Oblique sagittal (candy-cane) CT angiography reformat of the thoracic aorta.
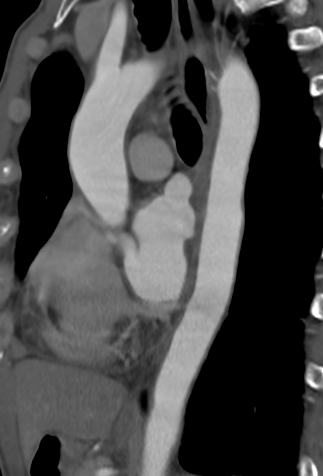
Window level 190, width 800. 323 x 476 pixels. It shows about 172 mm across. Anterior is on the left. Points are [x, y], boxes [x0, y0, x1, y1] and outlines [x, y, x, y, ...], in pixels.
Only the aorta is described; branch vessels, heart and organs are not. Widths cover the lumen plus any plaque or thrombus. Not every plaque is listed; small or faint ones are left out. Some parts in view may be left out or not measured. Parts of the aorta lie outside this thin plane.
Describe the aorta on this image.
[{"segment": "ascending aorta", "location": "outline [120, 50, 120, 63, 122, 65, 145, 60, 156, 63, 158, 70, 151, 88, 138, 102, 124, 131, 123, 157, 126, 168, 127, 197, 86, 197, 78, 185, 69, 161, 72, 128, 76, 114, 93, 82, 97, 60]", "finding": "single lumen, without aneurysm or stenosis", "size": "greatest width here about 29 mm"},
{"segment": "aorta from the descending thoracic part to the diaphragm", "location": "outline [231, 57, 246, 67, 257, 92, 256, 127, 242, 182, 242, 221, 232, 282, 183, 399, 164, 475, 142, 475, 146, 427, 158, 377, 198, 269, 222, 117, 218, 79]", "finding": "single lumen, without aneurysm or stenosis", "size": "cut off-center by this plane"}]